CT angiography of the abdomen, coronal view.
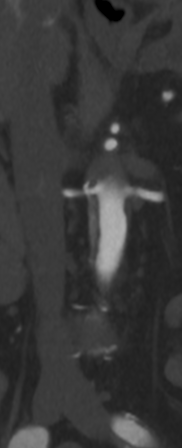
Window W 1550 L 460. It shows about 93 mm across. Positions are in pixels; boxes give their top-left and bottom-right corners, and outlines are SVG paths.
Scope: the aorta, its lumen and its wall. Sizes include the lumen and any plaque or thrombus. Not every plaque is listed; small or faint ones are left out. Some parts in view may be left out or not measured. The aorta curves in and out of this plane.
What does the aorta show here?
Abdominal aorta outline M90 167H108L135 192L129 204L133 210L125 253L119 258L112 283H93L96 271L89 258L91 224L87 219L91 217L88 197L81 193Z: dissected, with a true and a false lumen, greatest width here about 22 mm. True lumen: outline M98 181H104L117 188L128 186L132 189V193L124 197L125 241L118 266L106 282L101 279L95 265L100 237L99 202L95 193L87 196L83 188L84 186L93 187Z. False lumen: (x=93, y=205); (x=102, y=174); (x=128, y=200).